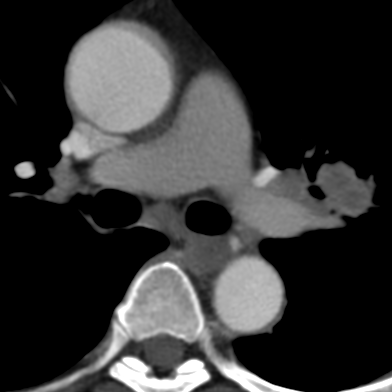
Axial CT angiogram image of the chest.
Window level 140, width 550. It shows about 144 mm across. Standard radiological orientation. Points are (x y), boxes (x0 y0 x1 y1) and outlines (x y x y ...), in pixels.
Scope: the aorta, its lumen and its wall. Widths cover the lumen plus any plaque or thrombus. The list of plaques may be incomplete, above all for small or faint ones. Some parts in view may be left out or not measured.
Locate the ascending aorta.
Outline (105 28 126 28 137 32 159 52 170 74 168 98 159 112 142 126 127 131 111 131 98 126 81 111 70 90 70 61 76 48 94 32).
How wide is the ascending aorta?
About 37 mm across.
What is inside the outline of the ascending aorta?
Contrast-filled lumen: about 220 HU.
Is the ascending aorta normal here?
Borderline calibre; not dissected or narrowed.
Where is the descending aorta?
Outline (240 258 261 260 274 271 283 288 281 312 266 328 257 332 233 330 214 311 214 283).
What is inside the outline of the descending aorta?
Contrast-filled lumen: near 260 HU.
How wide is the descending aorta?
Diameter about 27 mm.
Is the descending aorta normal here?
No aneurysm, dissection or stenosis.